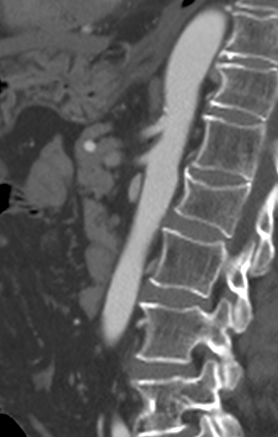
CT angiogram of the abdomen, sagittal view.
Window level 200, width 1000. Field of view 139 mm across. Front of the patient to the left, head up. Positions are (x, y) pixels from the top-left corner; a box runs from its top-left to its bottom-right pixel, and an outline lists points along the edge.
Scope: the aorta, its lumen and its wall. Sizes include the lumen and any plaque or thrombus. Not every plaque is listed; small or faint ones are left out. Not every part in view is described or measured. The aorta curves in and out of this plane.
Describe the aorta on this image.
Aorta from the descending thoracic part to the abdominal part: outline (204, 13) (222, 16) (222, 34) (196, 88) (194, 108) (176, 163) (176, 182) (145, 246) (131, 311) (116, 337) (108, 337) (105, 308) (109, 290) (136, 223) (148, 176) (146, 156) (164, 134) (158, 129) (158, 119) (165, 112) (169, 63) (188, 25)
- finding: single lumen, without aneurysm or stenosis
- size: greatest width here about 18 mm